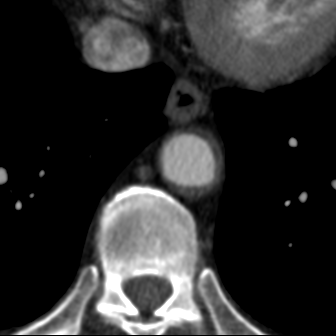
Axial CT angiography image of the chest.
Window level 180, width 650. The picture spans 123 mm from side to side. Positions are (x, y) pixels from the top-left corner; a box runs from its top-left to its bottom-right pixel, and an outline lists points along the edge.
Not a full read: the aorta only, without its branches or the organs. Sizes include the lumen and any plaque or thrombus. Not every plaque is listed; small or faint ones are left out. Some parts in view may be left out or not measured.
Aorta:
Descending thoracic aorta (164, 130)-(221, 194): no aneurysm, dissection or stenosis, about 23 mm across. Contrast-filled lumen: outline (182, 135) (197, 137) (208, 146) (212, 156) (212, 178) (208, 182) (178, 183) (165, 174) (165, 149) (173, 139), about 270 HU. Non-calcified plaque or thrombus: outline (209, 182) (211, 186) (199, 194) (184, 194) (175, 187) (177, 183) (199, 186), on the posterior side; outline (185, 130) (201, 130) (214, 141) (221, 159) (221, 174) (216, 181) (212, 179) (213, 156) (209, 146) (201, 138) (185, 134), along the left anterior wall.
IMPRESSION
No aneurysm, dissection or stenosis here. Atherosclerosis, with non-calcified plaque or thrombus.